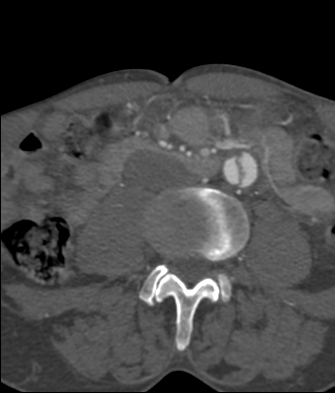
Axial CT angiogram image of the abdomen.
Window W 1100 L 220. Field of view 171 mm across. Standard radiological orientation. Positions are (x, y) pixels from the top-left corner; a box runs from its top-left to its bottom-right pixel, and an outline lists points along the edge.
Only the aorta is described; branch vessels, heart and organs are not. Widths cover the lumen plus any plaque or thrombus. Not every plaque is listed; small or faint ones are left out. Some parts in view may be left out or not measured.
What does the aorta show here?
Abdominal aorta: outline (241, 153) (249, 153) (257, 165) (256, 177) (247, 186) (232, 184) (224, 174) (224, 163)
- finding: dissection
- size: diameter about 18 mm
- true lumen: outline (233, 156) (237, 157) (235, 161) (239, 165) (241, 175) (237, 184) (229, 182) (224, 174) (224, 163), on the right side
- false lumen: outline (243, 153) (249, 153) (257, 165) (256, 177) (247, 186) (242, 186) (240, 182) (244, 172) (238, 158), along the left wall, about 430 HU